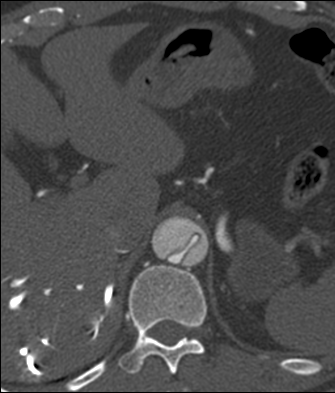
CT angiogram of the aorta, axial slice.
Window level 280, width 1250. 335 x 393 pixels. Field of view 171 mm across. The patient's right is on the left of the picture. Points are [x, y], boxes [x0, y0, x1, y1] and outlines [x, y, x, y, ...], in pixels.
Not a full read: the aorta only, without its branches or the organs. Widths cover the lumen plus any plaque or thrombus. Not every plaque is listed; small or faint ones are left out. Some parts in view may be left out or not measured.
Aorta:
Aorta [152, 217, 207, 266]: dissected, with a true and a false lumen, measuring 30 by 25 mm. True lumen: [176, 258], on the posterior side, about 530 HU. False lumen: [172, 235], nearly circumferential, about 370 HU.
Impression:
Dissection of the aorta.